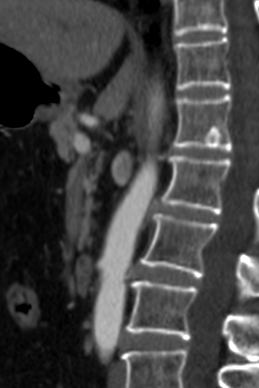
Sagittal CT angiogram reformat of the abdominal aorta.
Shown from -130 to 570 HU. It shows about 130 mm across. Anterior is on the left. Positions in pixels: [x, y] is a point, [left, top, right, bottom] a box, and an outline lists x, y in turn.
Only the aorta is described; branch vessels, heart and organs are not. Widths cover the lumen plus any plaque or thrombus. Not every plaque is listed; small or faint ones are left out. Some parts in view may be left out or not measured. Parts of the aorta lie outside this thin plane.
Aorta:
Abdominal aorta outline [145, 163, 154, 163, 155, 185, 145, 216, 137, 231, 130, 268, 124, 280, 124, 305, 120, 332, 112, 350, 100, 350, 94, 335, 94, 315, 101, 287, 99, 277, 106, 238, 115, 213]: no aneurysm, dissection or stenosis, up to about 14 mm wide on this picture.
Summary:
No aneurysm, dissection or stenosis here.